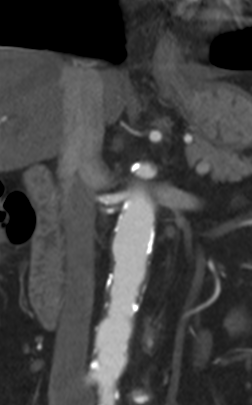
Coronal CT angiography reformat of the abdominal aorta.
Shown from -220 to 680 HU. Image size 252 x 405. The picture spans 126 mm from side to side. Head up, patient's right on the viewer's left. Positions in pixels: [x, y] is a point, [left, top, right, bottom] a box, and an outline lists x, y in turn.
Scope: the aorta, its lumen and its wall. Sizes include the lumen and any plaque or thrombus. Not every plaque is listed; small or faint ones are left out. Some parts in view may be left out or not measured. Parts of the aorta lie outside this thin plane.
Aorta:
Abdominal aorta outline [130, 195, 144, 195, 157, 212, 151, 222, 155, 235, 151, 254, 145, 257, 145, 288, 138, 310, 129, 319, 132, 332, 130, 347, 124, 352, 125, 365, 113, 388, 102, 388, 88, 369, 97, 344, 95, 329, 106, 320, 105, 286, 115, 255, 112, 236]: not aneurysmal, dissected or narrowed, greatest width here about 20 mm. Non-calcified wall material: [109, 298]. Calcified plaque: [94, 365]; [109, 281]; [126, 205]; [135, 307]; [149, 249].
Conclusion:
No aneurysm, dissection or stenosis here. Atherosclerosis, with calcified and non-calcified wall material.